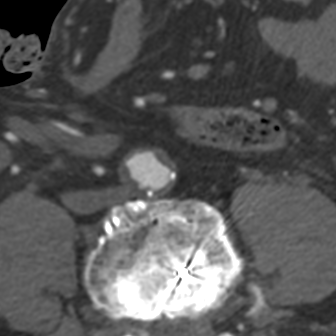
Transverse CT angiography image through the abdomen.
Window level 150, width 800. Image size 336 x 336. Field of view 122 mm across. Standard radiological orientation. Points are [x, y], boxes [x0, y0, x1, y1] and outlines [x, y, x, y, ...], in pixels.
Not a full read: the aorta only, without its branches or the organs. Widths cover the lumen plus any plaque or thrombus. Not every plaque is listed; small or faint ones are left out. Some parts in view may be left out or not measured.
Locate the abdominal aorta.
[122, 147, 175, 196].
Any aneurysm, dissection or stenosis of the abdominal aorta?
Wall thickening from plaque or thrombus, without a tight stenosis.
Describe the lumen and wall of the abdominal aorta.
Patent lumen: outline [146, 152, 169, 170, 169, 180, 155, 190, 148, 185, 143, 187, 131, 175, 127, 165, 131, 157, 136, 158], taking 50% of the vessel's area, near 300 HU. Non-calcified wall material: outline [124, 165, 140, 183, 141, 193, 126, 185, 122, 177], along the right posterior wall; outline [152, 147, 169, 157, 173, 165, 171, 169, 157, 160, 150, 151], along the left anterior wall. Calcified plaque: [150, 193], on the posterior side; [172, 175], on the left side.
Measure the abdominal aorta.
About 19 mm across.